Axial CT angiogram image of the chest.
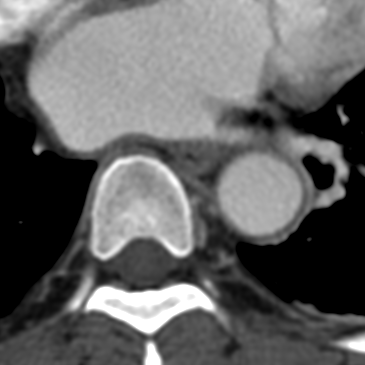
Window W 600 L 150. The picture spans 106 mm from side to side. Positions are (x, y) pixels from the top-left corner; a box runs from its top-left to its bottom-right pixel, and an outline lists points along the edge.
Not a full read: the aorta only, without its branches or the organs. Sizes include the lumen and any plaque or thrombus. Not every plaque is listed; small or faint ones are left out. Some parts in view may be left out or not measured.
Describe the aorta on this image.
Descending aorta: (218, 155)-(300, 234)
- finding: not aneurysmal, dissected or narrowed
- size: 24 x 23 mm
- contrast-filled lumen: near 250 HU